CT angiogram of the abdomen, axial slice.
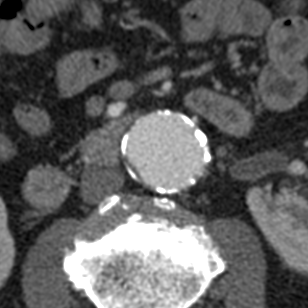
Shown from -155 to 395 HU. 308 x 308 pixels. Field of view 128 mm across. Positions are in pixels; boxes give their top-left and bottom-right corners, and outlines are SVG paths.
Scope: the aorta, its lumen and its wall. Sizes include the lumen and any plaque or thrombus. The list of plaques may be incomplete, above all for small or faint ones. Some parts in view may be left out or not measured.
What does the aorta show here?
[{"segment": "abdominal aorta", "location": "outline M157 110L182 113L190 118L206 136L207 148L211 154V160L204 166L196 181L172 194H160L150 184L135 180L128 173L121 155V141L134 121L139 116H146Z", "finding": "aneurysmal", "size": "about 35 mm across", "patent lumen": "(x=163, y=151)", "wall calcification": "(x=123, y=145), along the right wall; (x=133, y=175), on the right posterior side; (x=161, y=190), along the posterior wall; (x=167, y=112), on the anterior side; (x=187, y=120), on the left anterior side; (x=200, y=135), on the left side"}]